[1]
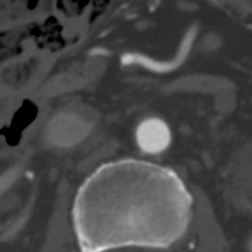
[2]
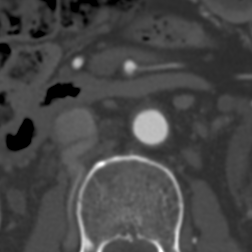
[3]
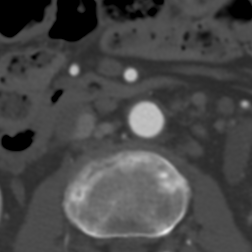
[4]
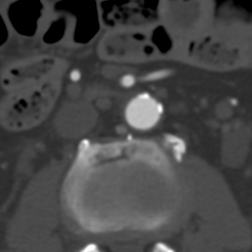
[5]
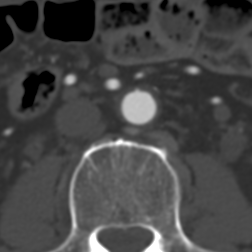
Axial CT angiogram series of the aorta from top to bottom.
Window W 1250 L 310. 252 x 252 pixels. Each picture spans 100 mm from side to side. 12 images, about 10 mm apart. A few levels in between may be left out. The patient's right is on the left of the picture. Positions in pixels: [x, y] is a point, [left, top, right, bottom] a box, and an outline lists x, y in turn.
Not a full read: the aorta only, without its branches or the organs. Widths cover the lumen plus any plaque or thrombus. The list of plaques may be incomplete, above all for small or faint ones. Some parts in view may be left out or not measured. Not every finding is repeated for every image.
Image 2. Abdominal aorta outline [143, 110, 157, 110, 166, 119, 167, 136, 160, 143, 146, 144, 134, 135, 134, 117]: no aneurysm, dissection or stenosis, measuring 15 by 14 mm.
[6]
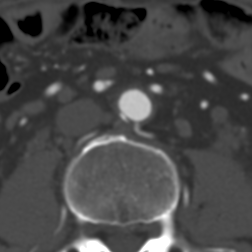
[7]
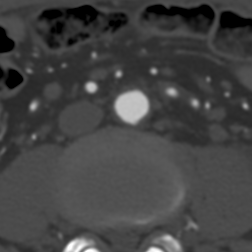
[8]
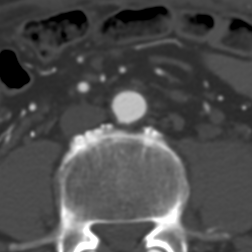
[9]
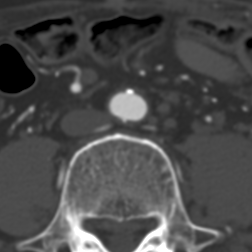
Image 9. Abdominal aorta outline [125, 88, 132, 88, 147, 105, 147, 112, 138, 121, 121, 121, 109, 110, 111, 98]: no aneurysm, dissection or stenosis, 15 x 13 mm. Calcified plaque: [129, 91], along the anterior wall.
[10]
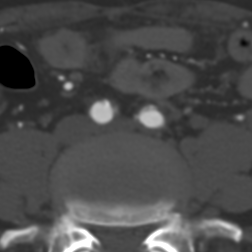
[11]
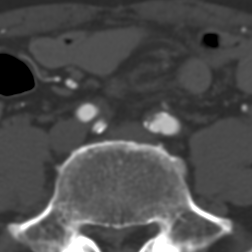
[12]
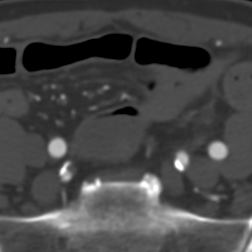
Image 10. Right iliac artery outline [101, 100, 108, 100, 113, 108, 113, 117, 108, 122, 96, 122, 91, 117, 92, 105]: no aneurysm, dissection or stenosis, diameter about 9 mm. Left iliac artery outline [145, 107, 154, 107, 162, 115, 162, 122, 156, 128, 149, 128, 140, 121, 140, 112]: no aneurysm, dissection or stenosis, short axis about 8 mm (oblique cut).
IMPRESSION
No aneurysm, dissection or stenosis on these images. Atherosclerosis, with aortic wall calcification.